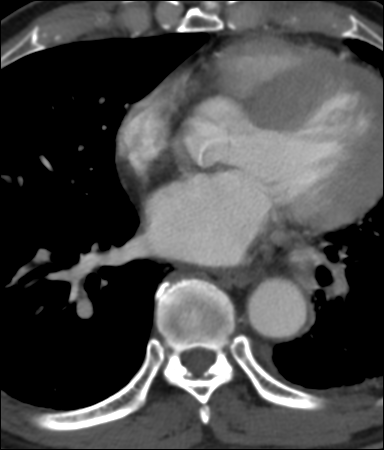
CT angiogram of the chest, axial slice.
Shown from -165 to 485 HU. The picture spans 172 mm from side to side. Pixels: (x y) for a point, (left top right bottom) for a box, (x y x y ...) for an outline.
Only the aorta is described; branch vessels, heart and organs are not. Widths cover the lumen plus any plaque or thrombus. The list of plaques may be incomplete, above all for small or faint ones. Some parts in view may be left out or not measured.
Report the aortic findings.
Descending aorta (249 281 305 336): not aneurysmal, dissected or narrowed, diameter about 25 mm.